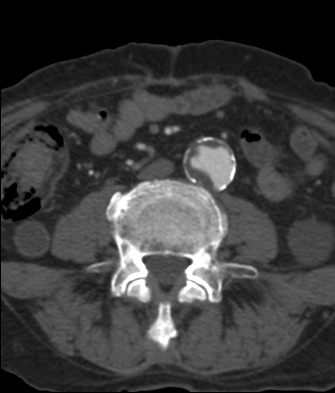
Transverse CT angiography image through the abdomen.
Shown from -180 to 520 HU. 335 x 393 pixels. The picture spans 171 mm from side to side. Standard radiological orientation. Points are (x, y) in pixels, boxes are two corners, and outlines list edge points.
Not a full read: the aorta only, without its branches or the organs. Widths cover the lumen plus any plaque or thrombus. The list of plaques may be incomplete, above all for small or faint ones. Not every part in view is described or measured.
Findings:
Abdominal aorta (183, 138)-(235, 189): mildly dilated, 28 x 26 mm. Contrast-filled lumen: outline (200, 145) (227, 149) (230, 159) (235, 162) (228, 173) (227, 184) (221, 184) (216, 188) (205, 171) (191, 165) (191, 159) (198, 155), near 290 HU. Non-calcified wall material: outline (194, 142) (198, 144) (198, 152) (190, 159) (190, 165) (205, 172) (211, 179) (213, 188) (198, 185) (198, 181) (185, 168) (186, 159) (190, 153) (189, 147), on the right posterior side; (210, 144), on the anterior side. Wall calcification: (193, 180), along the right posterior wall; (223, 186), on the left posterior side; (232, 158), along the left wall; (232, 173), on the left posterior side.
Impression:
Mild dilatation of the abdominal aorta. Calcified and non-calcified wall material.